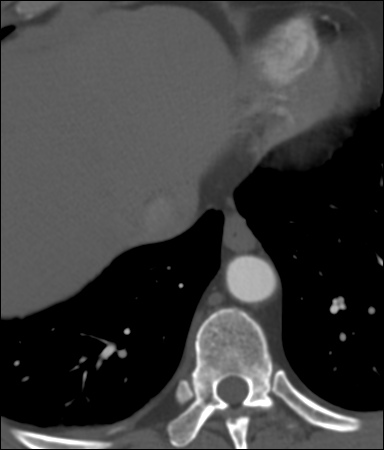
Transverse CT angiography image through the chest.
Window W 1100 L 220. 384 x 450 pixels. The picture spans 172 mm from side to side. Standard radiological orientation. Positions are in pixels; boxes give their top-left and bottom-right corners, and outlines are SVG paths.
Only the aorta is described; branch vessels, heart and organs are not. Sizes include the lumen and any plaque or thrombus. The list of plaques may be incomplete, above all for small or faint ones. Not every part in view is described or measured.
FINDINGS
Descending aorta outline M237 257L260 258L272 269L275 287L269 296L255 302H246L230 292L227 268Z: unremarkable, 23 x 20 mm. Contrast-filled lumen: near 440 HU.
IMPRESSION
Normal aorta here.